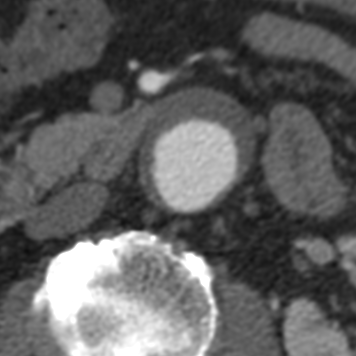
CT angiogram of the abdomen, axial slice.
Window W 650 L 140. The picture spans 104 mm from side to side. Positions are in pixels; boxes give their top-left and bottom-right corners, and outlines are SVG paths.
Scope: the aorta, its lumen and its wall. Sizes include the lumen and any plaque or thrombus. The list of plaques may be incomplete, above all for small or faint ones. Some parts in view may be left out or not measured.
Aorta:
Abdominal aorta outline M186 93H214L228 100L244 118L249 151L244 170L219 200L196 209H174L160 202L146 187L144 146L160 112Z: aneurysmal, 36 x 30 mm. Contrast-filled lumen: outline M189 120H206L228 130L235 146V177L202 207L174 209L160 195L153 178V151L165 132Z, on the posterior side. Non-calcified wall material: (x=204, y=107), along the anterior wall.
Summary:
Aneurysm of the abdominal aorta. Non-calcified plaque or thrombus.